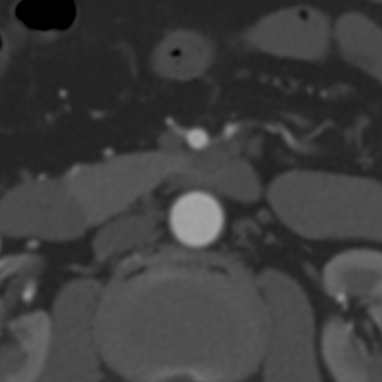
Axial CT angiography image of the abdomen.
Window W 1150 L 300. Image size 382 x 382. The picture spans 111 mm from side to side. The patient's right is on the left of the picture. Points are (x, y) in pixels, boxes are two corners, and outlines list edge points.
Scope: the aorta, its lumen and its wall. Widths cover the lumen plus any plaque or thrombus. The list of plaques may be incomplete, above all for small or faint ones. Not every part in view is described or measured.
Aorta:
Abdominal aorta (171, 192)-(221, 246): no aneurysm, dissection or stenosis, about 15 mm across. Contrast-filled lumen: about 450 HU.
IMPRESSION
No aneurysm, dissection or stenosis here.